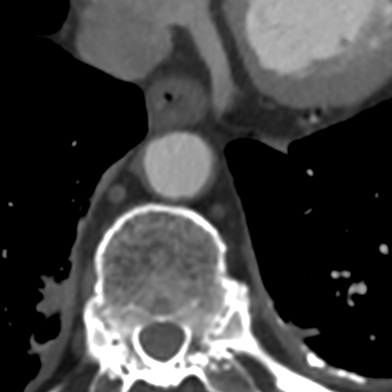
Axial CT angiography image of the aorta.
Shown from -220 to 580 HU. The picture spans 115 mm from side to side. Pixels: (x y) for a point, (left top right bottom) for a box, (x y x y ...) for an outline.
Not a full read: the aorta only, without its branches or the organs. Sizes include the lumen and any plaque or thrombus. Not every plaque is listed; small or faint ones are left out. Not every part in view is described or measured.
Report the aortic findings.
[{"segment": "aorta", "location": "(145 133 208 196)", "finding": "not aneurysmal, dissected or narrowed", "size": "measuring 19 by 19 mm"}]